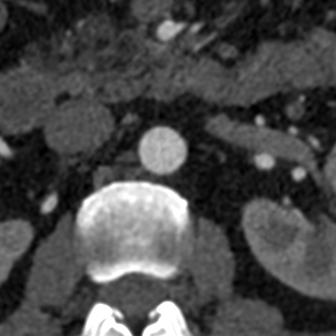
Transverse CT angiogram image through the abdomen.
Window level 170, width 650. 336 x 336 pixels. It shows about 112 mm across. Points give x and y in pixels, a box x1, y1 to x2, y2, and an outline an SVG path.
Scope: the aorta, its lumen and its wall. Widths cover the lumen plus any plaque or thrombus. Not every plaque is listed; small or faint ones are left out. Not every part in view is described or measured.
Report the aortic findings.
Abdominal aorta x1=141 y1=127 x2=184 y2=170: normal, 15 x 15 mm.